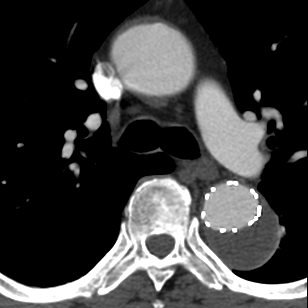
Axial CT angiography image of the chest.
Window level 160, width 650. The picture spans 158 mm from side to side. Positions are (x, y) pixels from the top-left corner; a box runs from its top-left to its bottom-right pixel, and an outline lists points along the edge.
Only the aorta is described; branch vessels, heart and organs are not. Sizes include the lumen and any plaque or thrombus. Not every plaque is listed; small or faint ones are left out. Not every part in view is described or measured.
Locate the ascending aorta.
(111, 23)-(193, 96).
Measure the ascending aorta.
44 x 38 mm.
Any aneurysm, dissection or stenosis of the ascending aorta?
Mildly dilated; no dissection or stenosis.
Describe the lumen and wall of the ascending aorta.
Contrast-filled lumen: about 280 HU.
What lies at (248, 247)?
Non-calcified plaque or thrombus in the descending aorta.
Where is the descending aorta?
(203, 184)-(280, 268).
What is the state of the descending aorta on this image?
Dissection.
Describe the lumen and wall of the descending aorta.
True lumen: outline (217, 184) (245, 185) (257, 200) (255, 214) (248, 218) (246, 224) (241, 228) (233, 226) (230, 230) (226, 230) (221, 226) (217, 230) (213, 229) (210, 222) (206, 220) (203, 203) (209, 198) (208, 193) (215, 191) (214, 187), along the right anterior wall. Non-calcified plaque or thrombus: outline (260, 196) (280, 223) (280, 237) (265, 262) (253, 268) (231, 267) (215, 251) (206, 234) (206, 228) (210, 227) (222, 234) (224, 231) (235, 232) (245, 226) (251, 226) (261, 214) (262, 205) (258, 203), on the left posterior side. A stent is in place; its struts show as bright spots around the lumen.
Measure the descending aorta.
47 x 36 mm.